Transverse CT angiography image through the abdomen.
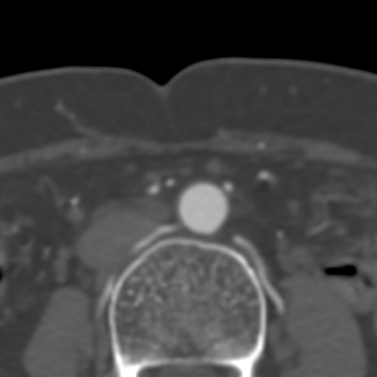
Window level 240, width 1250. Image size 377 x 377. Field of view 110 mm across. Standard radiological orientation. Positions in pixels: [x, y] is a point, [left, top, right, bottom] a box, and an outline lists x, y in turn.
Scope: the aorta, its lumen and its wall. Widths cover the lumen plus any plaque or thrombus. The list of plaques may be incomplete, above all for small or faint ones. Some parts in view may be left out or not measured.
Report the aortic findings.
[{"segment": "abdominal aorta", "location": "[178, 183, 226, 233]", "finding": "unremarkable", "size": "about 15 mm across"}]